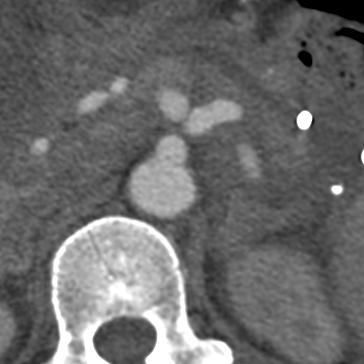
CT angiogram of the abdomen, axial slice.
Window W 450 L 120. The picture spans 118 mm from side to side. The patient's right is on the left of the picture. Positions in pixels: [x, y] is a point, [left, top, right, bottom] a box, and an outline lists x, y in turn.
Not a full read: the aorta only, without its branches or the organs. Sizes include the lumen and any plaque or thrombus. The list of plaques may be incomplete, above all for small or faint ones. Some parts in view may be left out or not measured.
Findings:
Abdominal aorta [131, 158, 195, 215]: single lumen, without aneurysm or stenosis, about 20 mm across. Lumen: near 190 HU.
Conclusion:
No aneurysm, dissection or stenosis here.